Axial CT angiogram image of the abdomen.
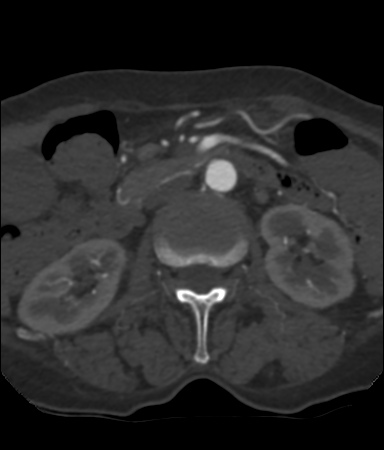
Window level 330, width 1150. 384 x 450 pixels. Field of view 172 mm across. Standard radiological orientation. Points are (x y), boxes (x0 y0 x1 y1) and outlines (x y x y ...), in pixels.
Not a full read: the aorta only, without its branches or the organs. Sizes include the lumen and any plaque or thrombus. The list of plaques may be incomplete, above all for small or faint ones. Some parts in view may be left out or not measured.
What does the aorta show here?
[{"segment": "abdominal aorta", "location": "(207 161 234 189)", "finding": "no aneurysm, dissection or stenosis", "size": "measuring 14 by 12 mm", "lumen": "about 570 HU"}]